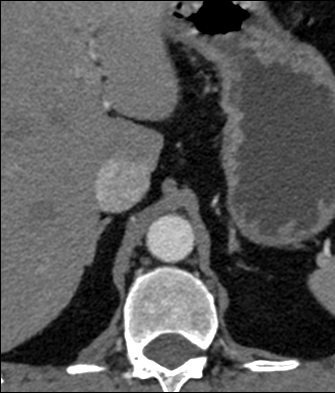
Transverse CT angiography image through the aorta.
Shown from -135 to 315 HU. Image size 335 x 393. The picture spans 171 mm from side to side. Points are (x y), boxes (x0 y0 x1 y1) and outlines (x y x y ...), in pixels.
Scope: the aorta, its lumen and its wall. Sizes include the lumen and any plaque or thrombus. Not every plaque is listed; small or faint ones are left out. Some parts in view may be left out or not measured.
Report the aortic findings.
Aorta (149 217 192 260): not aneurysmal, dissected or narrowed, measuring 23 by 22 mm. Patent lumen: about 200 HU.